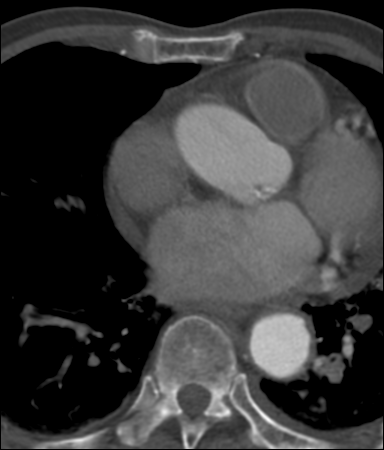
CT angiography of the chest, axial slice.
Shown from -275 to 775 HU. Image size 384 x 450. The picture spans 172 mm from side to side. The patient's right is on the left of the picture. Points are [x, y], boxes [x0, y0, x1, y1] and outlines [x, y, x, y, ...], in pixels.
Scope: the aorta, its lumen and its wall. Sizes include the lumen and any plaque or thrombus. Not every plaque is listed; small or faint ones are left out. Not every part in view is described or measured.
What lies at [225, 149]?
Contrast-filled lumen of the proximal ascending aorta.
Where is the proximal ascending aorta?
[176, 105, 290, 203].
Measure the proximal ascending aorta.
About 34 mm wide, cut at a slant.
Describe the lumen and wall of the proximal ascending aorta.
Contrast-filled lumen: about 330 HU.
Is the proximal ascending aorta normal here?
Not aneurysmal, dissected or narrowed.
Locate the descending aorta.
[249, 306, 312, 377].
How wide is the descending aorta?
About 30 mm across.
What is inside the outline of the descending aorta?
Contrast-filled lumen: near 500 HU. Non-calcified plaque or thrombus: outline [276, 306, 285, 306, 290, 308, 291, 312, 264, 315, 265, 311], on the anterior side, near 100 HU.
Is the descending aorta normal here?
Single lumen, without aneurysm or stenosis.